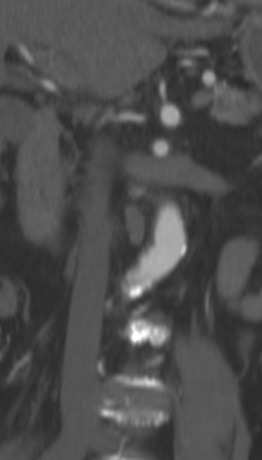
Coronal CT angiogram reformat of the abdominal aorta.
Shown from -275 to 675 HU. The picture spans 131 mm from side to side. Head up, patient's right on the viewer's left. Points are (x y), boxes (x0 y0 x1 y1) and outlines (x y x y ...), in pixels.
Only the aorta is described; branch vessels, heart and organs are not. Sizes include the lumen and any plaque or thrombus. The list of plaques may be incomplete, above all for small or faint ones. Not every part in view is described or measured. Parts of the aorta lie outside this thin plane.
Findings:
Abdominal aorta outline (166 207 175 209 177 216 182 218 181 226 183 230 186 230 187 249 173 266 157 277 152 286 143 293 127 292 124 286 132 269 131 266 136 265 138 263 136 261 154 246 160 212): not aneurysmal, dissected or narrowed, cut off-center by this plane. Calcified plaque: (137 291); (183 249).
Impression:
No aneurysm, dissection or stenosis here. Calcified plaque.